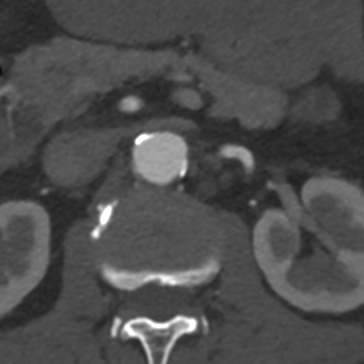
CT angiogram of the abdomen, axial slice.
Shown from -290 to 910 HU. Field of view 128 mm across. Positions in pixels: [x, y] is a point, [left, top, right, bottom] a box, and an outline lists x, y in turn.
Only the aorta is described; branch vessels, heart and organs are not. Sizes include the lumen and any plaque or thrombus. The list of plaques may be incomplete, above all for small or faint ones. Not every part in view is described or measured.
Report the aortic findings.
Abdominal aorta: outline [140, 131, 172, 133, 184, 141, 186, 168, 180, 178, 157, 184, 134, 170, 134, 141]
- finding: no aneurysm, dissection or stenosis
- size: diameter about 20 mm
- patent lumen: about 470 HU
- calcified plaque: [139, 139], along the right anterior wall; [182, 172], on the left posterior side